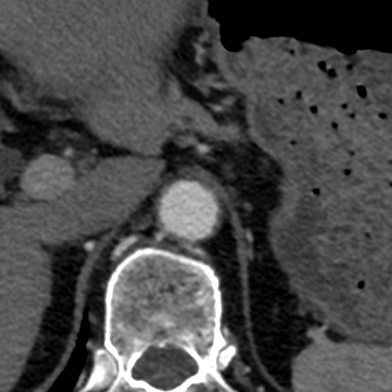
Axial CT angiogram image of the aorta.
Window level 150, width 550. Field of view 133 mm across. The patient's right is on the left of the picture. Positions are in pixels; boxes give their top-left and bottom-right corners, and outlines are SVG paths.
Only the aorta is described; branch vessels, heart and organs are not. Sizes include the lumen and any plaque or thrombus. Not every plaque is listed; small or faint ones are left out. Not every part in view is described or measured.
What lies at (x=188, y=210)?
Lumen of the aorta.
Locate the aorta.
Outline M179 183H196L214 203V222L200 238L181 236L162 219V199Z.
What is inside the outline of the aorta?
Lumen: near 250 HU.
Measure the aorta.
Diameter about 19 mm.
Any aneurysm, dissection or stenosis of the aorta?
Single lumen, without aneurysm or stenosis.